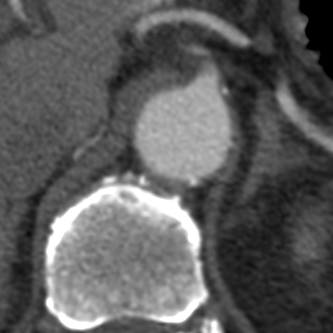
Axial CT angiography image of the aorta.
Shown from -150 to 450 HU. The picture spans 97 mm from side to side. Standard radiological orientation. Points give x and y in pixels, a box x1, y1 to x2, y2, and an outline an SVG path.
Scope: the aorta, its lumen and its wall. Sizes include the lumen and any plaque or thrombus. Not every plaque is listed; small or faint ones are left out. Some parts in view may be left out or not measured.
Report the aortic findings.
Aorta: x1=134 y1=79 x2=232 y2=186
- finding: wider than usual
- size: about 30 mm across